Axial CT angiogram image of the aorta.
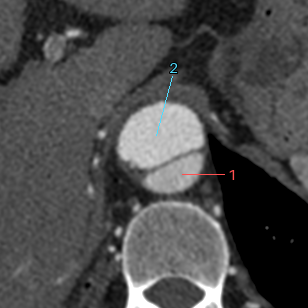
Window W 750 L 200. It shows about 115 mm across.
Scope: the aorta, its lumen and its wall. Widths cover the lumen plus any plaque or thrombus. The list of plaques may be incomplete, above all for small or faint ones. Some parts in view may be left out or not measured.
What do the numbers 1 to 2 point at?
1. True lumen of the aorta.
2. False lumen of the aorta.
Dissection of the aorta.